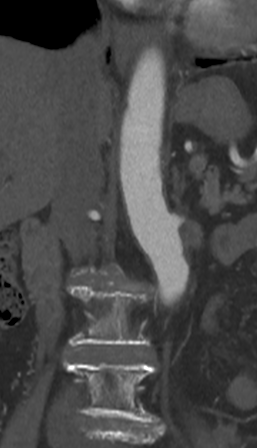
CT angiogram of the abdomen, coronal view.
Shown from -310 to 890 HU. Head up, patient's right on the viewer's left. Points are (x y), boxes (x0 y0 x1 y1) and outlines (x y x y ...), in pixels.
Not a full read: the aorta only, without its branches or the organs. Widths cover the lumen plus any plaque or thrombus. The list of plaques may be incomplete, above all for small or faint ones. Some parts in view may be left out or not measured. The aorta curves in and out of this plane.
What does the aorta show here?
Aorta from the diaphragm to the abdominal part outline (152 41 164 41 165 54 170 57 168 74 161 76 162 190 169 212 180 220 178 233 190 267 186 289 173 309 166 310 159 309 156 275 124 211 117 159 117 142 138 67 135 64): single lumen, without aneurysm or stenosis, only partly in this plane. Non-calcified wall material: (157 47); (165 304).